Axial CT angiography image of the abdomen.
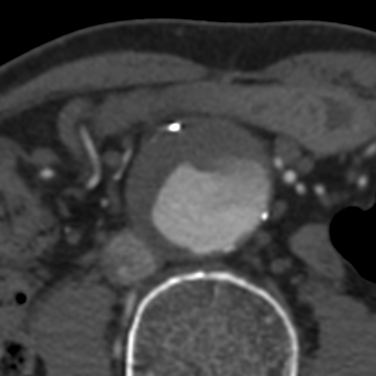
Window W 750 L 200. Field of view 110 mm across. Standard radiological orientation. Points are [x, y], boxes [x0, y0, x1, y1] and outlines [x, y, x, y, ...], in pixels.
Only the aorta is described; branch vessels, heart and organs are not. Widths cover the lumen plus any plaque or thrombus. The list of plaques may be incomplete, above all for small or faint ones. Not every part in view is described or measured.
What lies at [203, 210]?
Contrast-filled lumen of the abdominal aorta.
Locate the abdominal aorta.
[128, 119, 270, 261].
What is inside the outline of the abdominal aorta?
Contrast-filled lumen: outline [179, 167, 219, 177, 238, 173, 243, 181, 260, 177, 262, 181, 256, 187, 265, 188, 261, 218, 232, 245, 220, 245, 202, 254, 170, 240, 153, 221, 153, 210, 160, 191], on the left posterior side. Non-calcified wall material: [210, 146], along the anterior wall, near 50 HU.
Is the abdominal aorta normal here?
Aneurysmal dilatation.
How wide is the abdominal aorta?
Measuring 42 by 40 mm.